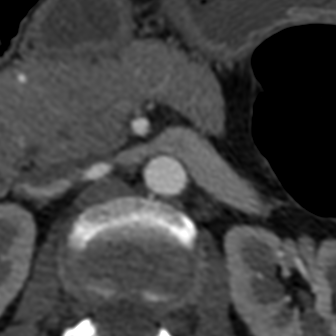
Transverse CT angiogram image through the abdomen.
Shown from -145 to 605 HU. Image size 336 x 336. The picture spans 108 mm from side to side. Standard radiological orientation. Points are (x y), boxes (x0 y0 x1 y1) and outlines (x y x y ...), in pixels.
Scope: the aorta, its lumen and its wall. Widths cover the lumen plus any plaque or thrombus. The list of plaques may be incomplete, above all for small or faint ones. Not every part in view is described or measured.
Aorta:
Abdominal aorta (146 157 184 193): no aneurysm, dissection or stenosis, about 12 mm across.
Impression:
No aneurysm, dissection or stenosis here.